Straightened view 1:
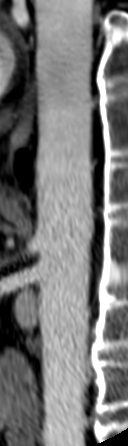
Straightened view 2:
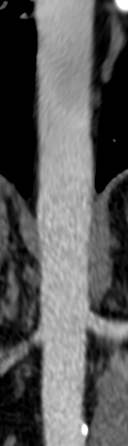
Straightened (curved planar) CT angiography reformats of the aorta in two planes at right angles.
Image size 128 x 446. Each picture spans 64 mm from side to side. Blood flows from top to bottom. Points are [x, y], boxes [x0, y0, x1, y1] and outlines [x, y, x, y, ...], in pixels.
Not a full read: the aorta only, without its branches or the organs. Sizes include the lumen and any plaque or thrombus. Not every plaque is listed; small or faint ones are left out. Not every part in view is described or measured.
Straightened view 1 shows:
Aorta from the descending thoracic part to the abdominal part outline [36, 0, 91, 0, 89, 48, 92, 57, 89, 59, 87, 85, 90, 87, 88, 159, 92, 224, 87, 246, 85, 293, 83, 445, 46, 445, 44, 439, 45, 366, 38, 315, 41, 256, 37, 243, 42, 92, 35, 69, 38, 64, 35, 54, 40, 42]: no aneurysm, dissection or stenosis, up to about 26 mm wide on this picture.
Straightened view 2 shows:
Aorta from the descending thoracic part to the abdominal part outline [36, 0, 91, 0, 92, 108, 87, 114, 91, 177, 85, 294, 91, 324, 83, 339, 80, 417, 88, 428, 84, 445, 46, 445, 45, 436, 45, 345, 39, 334, 43, 277, 37, 216, 42, 141]: not aneurysmal, dissected or narrowed, up to about 26 mm wide on this picture. Non-calcified plaque or thrombus: [89, 59]. Calcified plaque: [84, 429].
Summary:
No aneurysm, dissection or stenosis here. Atherosclerosis, with calcified and non-calcified wall material.